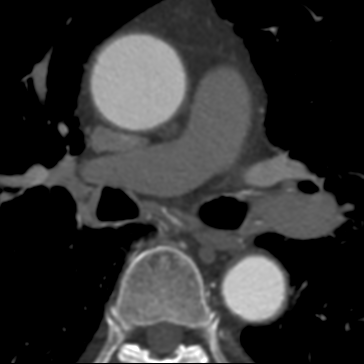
Transverse CT angiography image through the chest.
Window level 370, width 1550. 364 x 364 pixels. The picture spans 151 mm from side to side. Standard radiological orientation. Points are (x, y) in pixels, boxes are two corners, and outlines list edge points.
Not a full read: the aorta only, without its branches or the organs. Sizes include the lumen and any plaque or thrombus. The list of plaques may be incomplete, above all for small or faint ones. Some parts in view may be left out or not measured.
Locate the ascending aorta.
(90, 35)-(185, 129).
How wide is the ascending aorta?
Diameter about 40 mm.
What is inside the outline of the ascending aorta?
Lumen: near 620 HU.
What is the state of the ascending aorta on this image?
Mildly dilated; no dissection or stenosis.
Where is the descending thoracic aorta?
(223, 256)-(285, 321).
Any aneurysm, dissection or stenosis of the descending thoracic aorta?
No aneurysm, dissection or stenosis.
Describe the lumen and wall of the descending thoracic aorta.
Lumen: about 790 HU.
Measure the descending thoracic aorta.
27 x 26 mm.